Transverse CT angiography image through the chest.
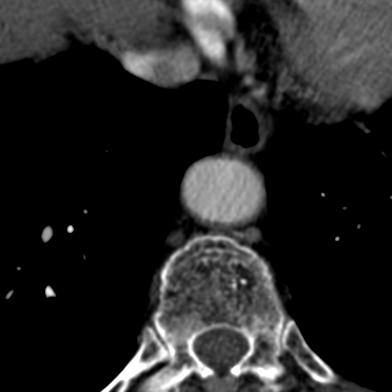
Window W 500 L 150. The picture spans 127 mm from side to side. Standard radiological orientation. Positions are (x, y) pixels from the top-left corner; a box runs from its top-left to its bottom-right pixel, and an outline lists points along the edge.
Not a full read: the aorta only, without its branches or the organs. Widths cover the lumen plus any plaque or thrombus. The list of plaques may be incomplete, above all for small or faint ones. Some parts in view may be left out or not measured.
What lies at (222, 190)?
Lumen of the descending aorta.
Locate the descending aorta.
(185, 159)-(263, 224).
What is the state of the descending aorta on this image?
Not aneurysmal, dissected or narrowed.
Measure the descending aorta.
Short axis about 21 mm (oblique cut).
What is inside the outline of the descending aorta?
Lumen: about 210 HU.